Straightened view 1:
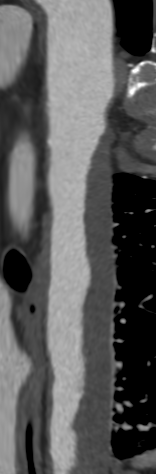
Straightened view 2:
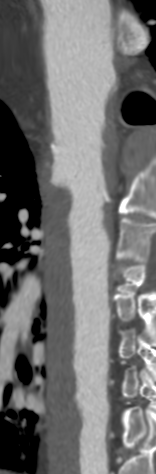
CT angiogram: the aorta straightened along its center line, two perpendicular views.
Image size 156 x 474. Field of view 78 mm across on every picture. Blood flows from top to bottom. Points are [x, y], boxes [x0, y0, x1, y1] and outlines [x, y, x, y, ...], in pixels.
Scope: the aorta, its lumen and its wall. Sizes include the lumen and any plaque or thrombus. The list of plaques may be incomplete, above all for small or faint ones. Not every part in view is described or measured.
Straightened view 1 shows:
Aorta from the ascending part to the arch [24, 0, 126, 138]: wider than usual in the arch, up to about 36 mm wide on this picture. Non-calcified wall material: outline [27, 0, 35, 0, 47, 15, 46, 68, 42, 68, 37, 63, 39, 52, 36, 36, 41, 30, 31, 15, 32, 11, 26, 7]; [45, 114].
Aorta from the arch to the descending thoracic part [41, 125, 115, 473]: non-enhancing thickening of the wall that narrows the lumen, up to about 34 mm wide on this picture. Contrast-filled lumen: outline [99, 131, 101, 134, 85, 166, 82, 221, 90, 278, 81, 310, 82, 394, 71, 422, 75, 459, 66, 471, 68, 473, 54, 473, 50, 425, 55, 375, 47, 339, 52, 270, 51, 147, 56, 136]. Wall thickening: [47, 242]; [50, 377]; [92, 426].
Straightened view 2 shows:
Aorta from the ascending part to the arch [41, 0, 127, 142]: single lumen, without dissection or stenosis; this cut does not show the true width, greatest width here about 34 mm. Non-calcified wall material: [107, 108]; [119, 63].
Aorta from the arch to the descending thoracic part [39, 114, 116, 473]: non-enhancing thickening of the wall that narrows the lumen, greatest width here about 36 mm. Contrast-filled lumen: [77, 165]. Wall thickening: [63, 435]; [108, 151].
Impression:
Mild dilatation of the aortic arch. Non-enhancing wall thickening of the aortic arch and descending thoracic aorta. Non-calcified plaque or thrombus.